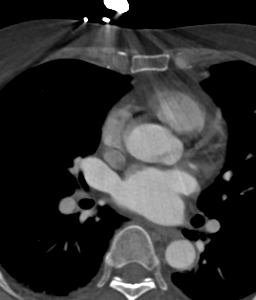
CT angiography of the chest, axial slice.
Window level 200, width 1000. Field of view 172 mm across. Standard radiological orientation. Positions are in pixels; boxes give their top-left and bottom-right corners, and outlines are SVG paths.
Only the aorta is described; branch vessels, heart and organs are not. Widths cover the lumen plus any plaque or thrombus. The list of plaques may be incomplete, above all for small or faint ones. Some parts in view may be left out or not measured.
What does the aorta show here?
Proximal ascending aorta x1=124 y1=124 x2=181 y2=164: not aneurysmal, dissected or narrowed, about 25 mm wide, cut at a slant. Lumen: about 360 HU.
Descending aorta x1=165 y1=240 x2=194 y2=268: not aneurysmal, dissected or narrowed, diameter about 20 mm.